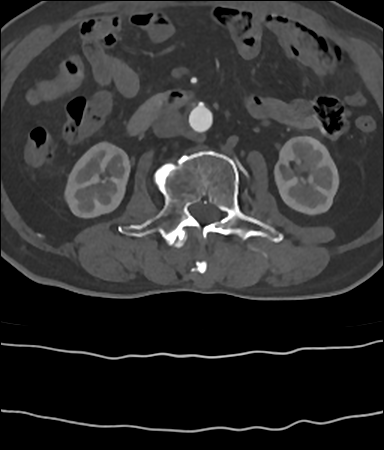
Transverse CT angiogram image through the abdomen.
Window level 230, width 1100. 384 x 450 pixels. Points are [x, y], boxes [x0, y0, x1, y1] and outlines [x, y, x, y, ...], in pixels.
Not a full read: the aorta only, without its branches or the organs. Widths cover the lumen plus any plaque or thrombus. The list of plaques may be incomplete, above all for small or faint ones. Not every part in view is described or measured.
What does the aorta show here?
[{"segment": "abdominal aorta", "location": "[189, 105, 210, 129]", "finding": "no aneurysm, dissection or stenosis"}]